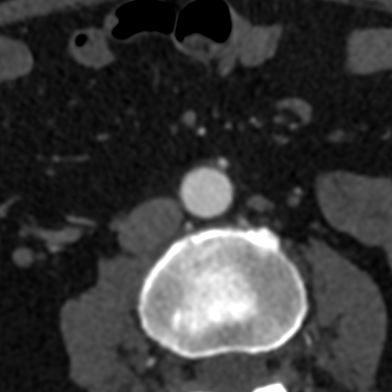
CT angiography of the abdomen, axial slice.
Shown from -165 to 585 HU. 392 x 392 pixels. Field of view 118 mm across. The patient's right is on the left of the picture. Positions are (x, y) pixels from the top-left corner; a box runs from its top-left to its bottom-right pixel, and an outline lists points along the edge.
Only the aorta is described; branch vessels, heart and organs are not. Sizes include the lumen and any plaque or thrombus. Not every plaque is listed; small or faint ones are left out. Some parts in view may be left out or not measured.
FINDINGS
Abdominal aorta outline (196, 170) (217, 170) (230, 183) (230, 202) (215, 215) (198, 215) (182, 199) (182, 184): normal, measuring 15 by 14 mm. Patent lumen: about 350 HU.
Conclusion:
Normal aorta here.